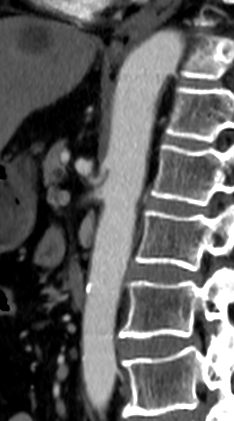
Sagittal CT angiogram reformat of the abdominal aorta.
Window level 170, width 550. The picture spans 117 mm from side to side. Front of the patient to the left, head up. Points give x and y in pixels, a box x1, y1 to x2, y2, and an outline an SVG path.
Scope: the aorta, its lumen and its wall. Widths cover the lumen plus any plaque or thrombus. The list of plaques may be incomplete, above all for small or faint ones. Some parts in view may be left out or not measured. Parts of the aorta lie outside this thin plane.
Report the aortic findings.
Aorta from the descending thoracic part to the abdominal part outline M158 33H176L180 55L152 104L143 177L133 206L129 252L113 316L116 369L111 389L106 400H92L82 359L85 288L106 207L105 183L110 172L106 156L114 101L126 59Z: not aneurysmal, dissected or narrowed, up to about 21 mm wide on this picture. Wall calcification: (x=88, y=288).